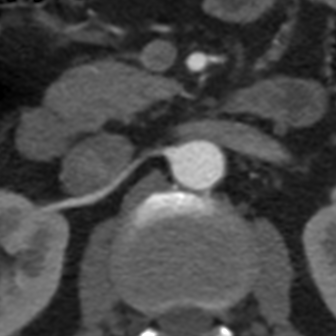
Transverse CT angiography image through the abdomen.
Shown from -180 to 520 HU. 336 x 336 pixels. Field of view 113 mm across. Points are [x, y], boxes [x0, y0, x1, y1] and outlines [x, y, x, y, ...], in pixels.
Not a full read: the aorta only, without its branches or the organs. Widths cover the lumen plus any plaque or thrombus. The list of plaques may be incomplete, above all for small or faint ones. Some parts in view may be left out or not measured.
FINDINGS
Abdominal aorta [170, 140, 223, 189]: not aneurysmal, dissected or narrowed, about 18 mm across.
Impression:
No aneurysm, dissection or stenosis here.